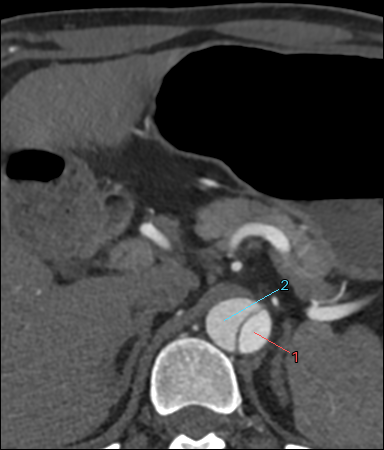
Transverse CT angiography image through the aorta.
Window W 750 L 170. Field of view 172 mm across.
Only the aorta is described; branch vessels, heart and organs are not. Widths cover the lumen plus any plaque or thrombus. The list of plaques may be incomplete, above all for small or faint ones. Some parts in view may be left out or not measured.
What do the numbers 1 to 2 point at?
1. True lumen of the aorta.
2. False lumen of the aorta.
Dissection of the aorta.